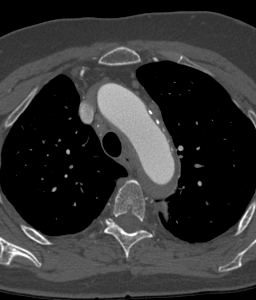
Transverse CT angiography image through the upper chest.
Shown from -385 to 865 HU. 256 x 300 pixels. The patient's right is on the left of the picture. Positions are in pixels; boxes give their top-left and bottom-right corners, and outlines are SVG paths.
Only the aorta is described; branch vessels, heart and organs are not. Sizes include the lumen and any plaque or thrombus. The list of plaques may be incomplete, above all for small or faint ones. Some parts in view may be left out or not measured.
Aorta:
Aortic arch outline M112 83L131 92L146 107L149 108L160 120L170 139L177 160V180L174 188L164 196H153L143 188L137 175L132 153L127 143L108 122L100 110L98 104V91L103 85Z: non-enhancing wall thickening beside the lumen. Patent lumen: outline M105 84H116L135 95L144 105L149 117L164 135L173 160V172L166 182L158 183L148 175L129 137L100 110L98 104V91Z, taking 75% of the vessel's area, about 470 HU. Wall thickening: (x=154, y=118); outline M113 125H115L128 137L137 153L144 171L154 182L158 184L166 183L173 175V156H176L177 180L174 188L168 194L164 196H153L143 188L137 175L132 153L127 143L113 127Z; (x=161, y=127). Wall calcification: (x=150, y=112); (x=157, y=121).
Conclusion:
Non-enhancing wall thickening of the aortic arch. Calcified plaque.